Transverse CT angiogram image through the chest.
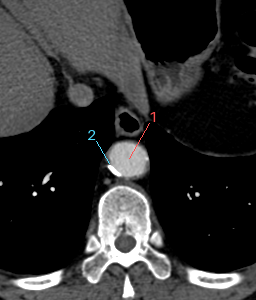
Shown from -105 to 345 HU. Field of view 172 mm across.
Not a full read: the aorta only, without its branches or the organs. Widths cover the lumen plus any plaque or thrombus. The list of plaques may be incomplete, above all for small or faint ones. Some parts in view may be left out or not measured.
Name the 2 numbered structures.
1. Lumen of the descending aorta.
2. Wall calcification in the descending aorta.
No aneurysm, dissection or stenosis here. Calcified plaque.